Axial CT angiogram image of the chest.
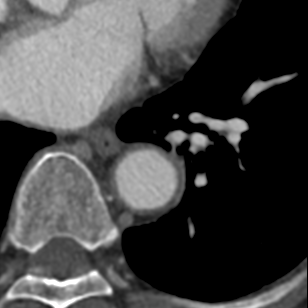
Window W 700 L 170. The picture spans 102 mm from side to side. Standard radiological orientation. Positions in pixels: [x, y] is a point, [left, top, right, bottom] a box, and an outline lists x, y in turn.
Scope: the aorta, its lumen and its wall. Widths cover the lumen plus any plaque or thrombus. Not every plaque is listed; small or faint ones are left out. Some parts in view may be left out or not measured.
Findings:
Descending thoracic aorta [110, 142, 184, 216]: single lumen, without aneurysm or stenosis, measuring 25 by 24 mm. Contrast-filled lumen: outline [136, 151, 156, 151, 176, 173, 172, 195, 159, 206, 135, 208, 118, 191, 116, 169]. Non-calcified wall material: outline [139, 142, 155, 142, 166, 147, 180, 161, 184, 171, 180, 197, 165, 212, 155, 216, 139, 216, 136, 210, 163, 205, 177, 187, 177, 173, 156, 150, 130, 152, 129, 147], on the left side.
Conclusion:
No aneurysm, dissection or stenosis here. Atherosclerosis, with non-calcified plaque or thrombus.